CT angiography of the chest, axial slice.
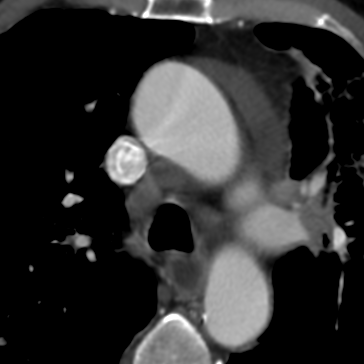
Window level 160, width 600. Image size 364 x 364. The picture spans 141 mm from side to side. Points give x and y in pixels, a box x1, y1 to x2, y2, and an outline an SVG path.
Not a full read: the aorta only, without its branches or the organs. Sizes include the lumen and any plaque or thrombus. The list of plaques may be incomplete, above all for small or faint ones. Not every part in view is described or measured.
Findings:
Ascending aorta outline M163 64H181L195 69L222 96L236 133V163L224 178L208 180L198 177L167 156L151 151L140 138L133 119L135 99L147 74Z: single lumen, without dissection or stenosis; this cut does not show the true width, about 34 mm wide, cut at a slant. Patent lumen: about 270 HU.
Descending aorta outline M226 248L243 250L253 260L267 290L264 325L250 339L239 344L220 342L206 327L203 315L211 264Z: not aneurysmal, dissected or narrowed, about 25 mm wide, cut at a slant. Patent lumen: near 270 HU.
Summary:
No dissection or stenosis here.